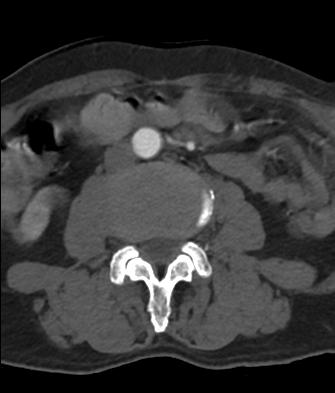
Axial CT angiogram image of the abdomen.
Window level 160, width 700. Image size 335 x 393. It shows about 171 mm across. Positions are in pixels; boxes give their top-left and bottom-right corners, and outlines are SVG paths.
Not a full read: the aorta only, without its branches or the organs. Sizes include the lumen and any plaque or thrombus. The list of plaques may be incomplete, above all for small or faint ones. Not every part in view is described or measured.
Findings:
Abdominal aorta x1=134 y1=128 x2=159 y2=156: not aneurysmal, dissected or narrowed, measuring 15 by 13 mm. Contrast-filled lumen: about 330 HU.
Impression:
No aneurysm, dissection or stenosis here.